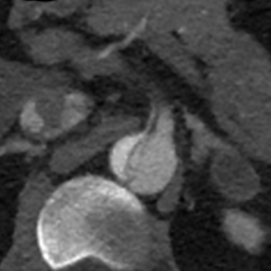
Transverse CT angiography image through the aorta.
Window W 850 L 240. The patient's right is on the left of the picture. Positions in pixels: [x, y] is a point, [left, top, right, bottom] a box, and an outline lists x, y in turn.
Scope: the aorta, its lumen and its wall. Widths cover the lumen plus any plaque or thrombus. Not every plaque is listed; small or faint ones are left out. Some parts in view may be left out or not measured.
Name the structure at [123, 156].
True lumen of the aorta.
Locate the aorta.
[111, 124, 177, 192].
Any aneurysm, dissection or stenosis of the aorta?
Dissection.
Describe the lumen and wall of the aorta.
True lumen: outline [122, 138, 128, 140, 142, 161, 126, 180, 120, 180, 111, 168, 111, 149], along the right wall. False lumen: [157, 163], on the left side, near 290 HU.